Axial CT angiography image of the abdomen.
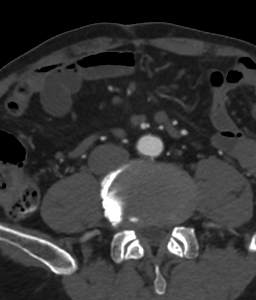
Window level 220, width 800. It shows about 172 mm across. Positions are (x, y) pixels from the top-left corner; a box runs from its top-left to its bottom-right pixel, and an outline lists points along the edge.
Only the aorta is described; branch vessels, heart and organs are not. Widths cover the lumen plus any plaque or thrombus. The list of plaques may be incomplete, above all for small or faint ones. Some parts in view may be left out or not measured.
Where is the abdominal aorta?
Outline (144, 137) (153, 137) (160, 141) (161, 148) (157, 154) (147, 154) (139, 149) (139, 142).
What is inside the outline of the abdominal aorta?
Patent lumen: near 350 HU.
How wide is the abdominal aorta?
About 12 mm wide, cut at a slant.
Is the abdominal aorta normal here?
Not aneurysmal, dissected or narrowed.